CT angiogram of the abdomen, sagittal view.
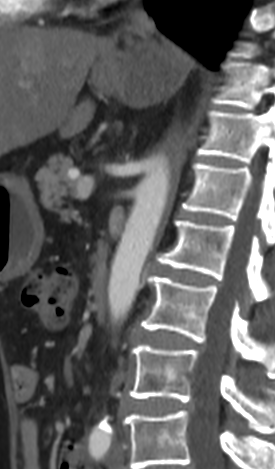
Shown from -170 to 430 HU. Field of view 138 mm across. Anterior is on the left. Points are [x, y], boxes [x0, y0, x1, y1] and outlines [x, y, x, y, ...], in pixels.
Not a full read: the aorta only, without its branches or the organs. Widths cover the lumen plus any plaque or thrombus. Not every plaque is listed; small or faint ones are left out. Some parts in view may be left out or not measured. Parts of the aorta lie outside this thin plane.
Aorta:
Abdominal aorta outline [154, 156, 163, 157, 168, 171, 163, 209, 151, 247, 140, 269, 139, 287, 124, 313, 113, 315, 109, 300, 112, 266, 126, 223, 136, 203, 139, 186, 146, 176, 144, 172]: single lumen, without aneurysm or stenosis, only partly in this plane.
Conclusion:
No aneurysm, dissection or stenosis here.